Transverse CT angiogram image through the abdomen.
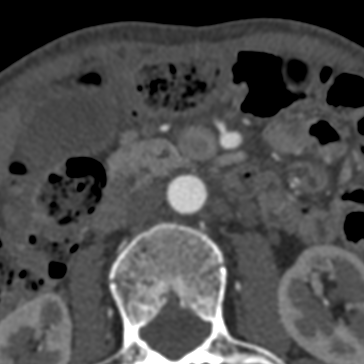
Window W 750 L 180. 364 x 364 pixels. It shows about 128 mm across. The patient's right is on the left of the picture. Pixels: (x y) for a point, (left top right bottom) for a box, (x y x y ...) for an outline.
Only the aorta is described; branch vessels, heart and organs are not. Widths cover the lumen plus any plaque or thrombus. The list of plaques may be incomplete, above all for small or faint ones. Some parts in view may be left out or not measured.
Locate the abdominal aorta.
(169 177 204 212).
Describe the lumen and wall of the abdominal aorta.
Patent lumen: near 390 HU.
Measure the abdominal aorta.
Diameter about 13 mm.
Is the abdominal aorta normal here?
Not aneurysmal, dissected or narrowed.